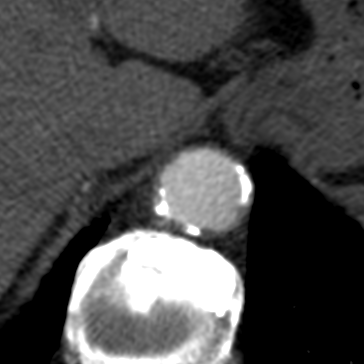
Axial CT angiogram image of the aorta.
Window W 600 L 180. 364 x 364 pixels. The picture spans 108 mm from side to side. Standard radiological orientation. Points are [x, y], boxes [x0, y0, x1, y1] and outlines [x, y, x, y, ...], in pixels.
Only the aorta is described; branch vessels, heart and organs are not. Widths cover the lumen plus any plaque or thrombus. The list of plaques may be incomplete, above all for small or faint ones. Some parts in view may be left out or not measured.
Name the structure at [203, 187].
Lumen of the aorta.
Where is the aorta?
[155, 141, 254, 238].
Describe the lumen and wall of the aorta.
Lumen: [203, 187], about 280 HU. Non-calcified wall material: [211, 234], on the posterior side; outline [197, 141, 223, 143, 237, 154, 224, 156, 206, 147, 192, 152, 181, 150], along the anterior wall; outline [247, 204, 250, 209, 245, 219, 225, 234, 222, 229, 234, 219, 236, 209], on the left posterior side. Calcified plaque: [163, 207], along the right wall; [195, 231], on the posterior side; [246, 184], on the left side.
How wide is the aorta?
Diameter about 29 mm.
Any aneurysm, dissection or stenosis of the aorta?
Single lumen, without aneurysm or stenosis.